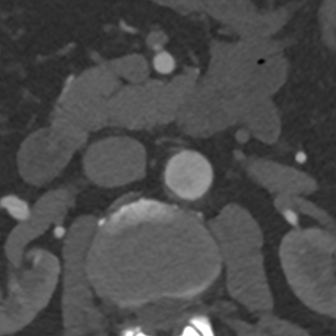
Transverse CT angiography image through the abdomen.
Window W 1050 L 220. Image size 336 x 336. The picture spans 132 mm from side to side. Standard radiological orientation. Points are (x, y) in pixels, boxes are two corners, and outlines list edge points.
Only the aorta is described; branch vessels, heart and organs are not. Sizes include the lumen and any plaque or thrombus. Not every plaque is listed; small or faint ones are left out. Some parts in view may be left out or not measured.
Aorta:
Abdominal aorta (165, 152)-(211, 198): single lumen, without aneurysm or stenosis, diameter about 19 mm. Lumen: near 260 HU.
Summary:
No aneurysm, dissection or stenosis here.